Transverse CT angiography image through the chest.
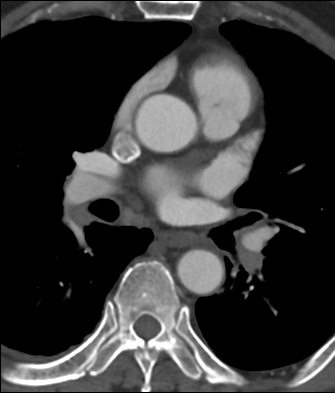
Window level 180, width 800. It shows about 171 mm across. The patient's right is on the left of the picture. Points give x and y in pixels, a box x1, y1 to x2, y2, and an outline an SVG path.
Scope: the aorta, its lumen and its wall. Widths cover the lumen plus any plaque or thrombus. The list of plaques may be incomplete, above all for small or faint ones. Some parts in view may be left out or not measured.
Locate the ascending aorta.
x1=136 y1=94 x2=195 y2=151.
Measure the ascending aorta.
Diameter about 30 mm.
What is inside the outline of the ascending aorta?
Contrast-filled lumen: near 330 HU.
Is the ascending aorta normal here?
Not aneurysmal, dissected or narrowed.
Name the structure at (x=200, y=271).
Contrast-filled lumen of the descending aorta.
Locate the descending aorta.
x1=179 y1=252 x2=220 y2=291.
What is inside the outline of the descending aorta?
Contrast-filled lumen: near 300 HU.
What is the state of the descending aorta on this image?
Single lumen, without aneurysm or stenosis.
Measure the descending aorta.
22 x 20 mm.